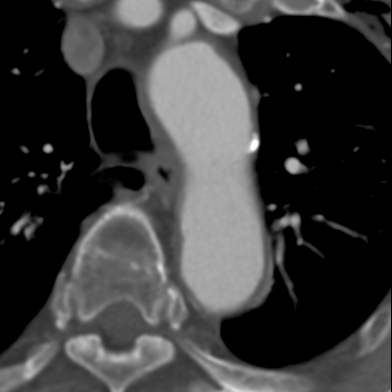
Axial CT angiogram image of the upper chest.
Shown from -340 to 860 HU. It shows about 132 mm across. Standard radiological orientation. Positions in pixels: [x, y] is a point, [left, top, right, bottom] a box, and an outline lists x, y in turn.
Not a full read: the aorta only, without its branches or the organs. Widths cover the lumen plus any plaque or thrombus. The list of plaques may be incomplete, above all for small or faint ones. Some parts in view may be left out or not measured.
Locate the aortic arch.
Outline [175, 35, 215, 41, 233, 57, 249, 111, 255, 119, 257, 150, 247, 164, 247, 173, 261, 227, 263, 272, 253, 292, 233, 310, 197, 308, 188, 297, 188, 287, 180, 275, 180, 206, 186, 173, 149, 96, 151, 57].
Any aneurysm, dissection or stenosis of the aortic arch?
Single lumen, without aneurysm or stenosis.
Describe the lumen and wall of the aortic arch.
Patent lumen: near 450 HU. Non-calcified wall material: outline [211, 41, 219, 43, 233, 57, 234, 66, 216, 53]. Wall calcification: [254, 144].
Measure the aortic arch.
Cut lengthwise, about 31 mm wide.